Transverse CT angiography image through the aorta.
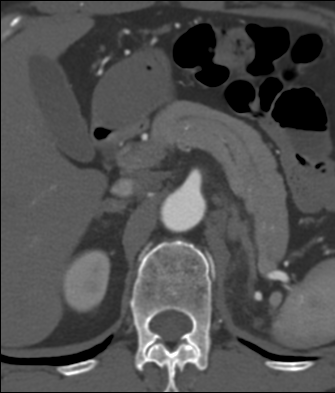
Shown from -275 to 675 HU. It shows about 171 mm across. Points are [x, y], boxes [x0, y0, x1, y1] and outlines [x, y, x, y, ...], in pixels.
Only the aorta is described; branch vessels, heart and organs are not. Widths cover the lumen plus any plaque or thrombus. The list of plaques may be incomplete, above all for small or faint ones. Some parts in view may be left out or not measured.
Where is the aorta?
Outline [185, 182, 195, 182, 199, 186, 199, 191, 205, 201, 205, 210, 202, 218, 194, 226, 186, 230, 174, 231, 166, 227, 162, 221, 161, 207, 165, 199].
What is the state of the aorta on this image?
Normal.
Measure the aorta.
About 21 mm wide, cut at a slant.
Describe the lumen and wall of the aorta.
Patent lumen: about 410 HU.